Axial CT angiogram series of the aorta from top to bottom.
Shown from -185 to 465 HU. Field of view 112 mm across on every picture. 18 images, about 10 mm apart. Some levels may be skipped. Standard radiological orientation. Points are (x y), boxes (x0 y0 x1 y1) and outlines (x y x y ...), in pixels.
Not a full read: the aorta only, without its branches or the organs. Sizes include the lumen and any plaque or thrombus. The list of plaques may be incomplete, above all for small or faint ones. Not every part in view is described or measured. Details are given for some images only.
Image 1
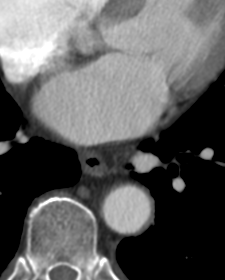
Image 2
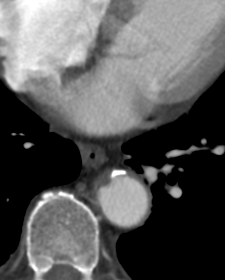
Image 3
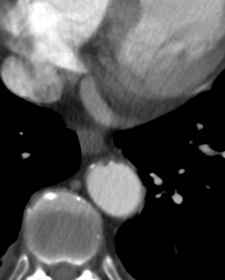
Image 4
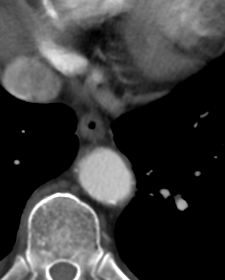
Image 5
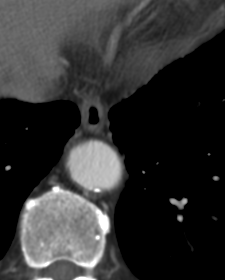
Image 2. Descending aorta outline (113 171 126 172 146 192 146 211 135 224 118 225 102 210 98 191 102 182): not aneurysmal, dissected or narrowed, 28 x 23 mm. Non-calcified plaque or thrombus: (107 181), on the right anterior side. Calcified plaque: (115 173), on the anterior side.
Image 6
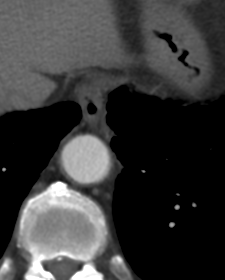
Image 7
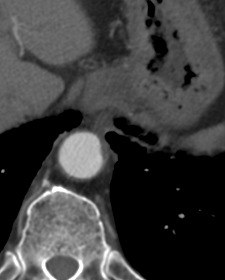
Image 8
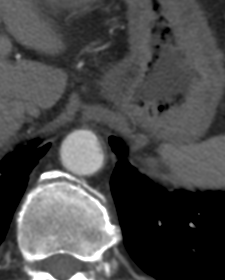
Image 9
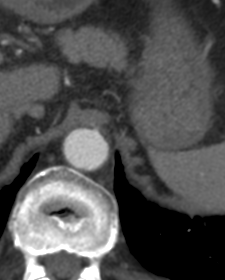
Image 8. Aorta outline (74 131 91 131 101 148 103 161 95 171 89 174 74 173 63 164 60 155 62 144): no aneurysm, dissection or stenosis, 22 x 21 mm.
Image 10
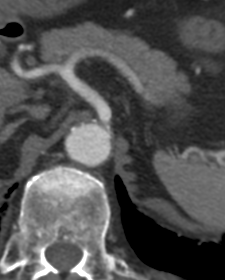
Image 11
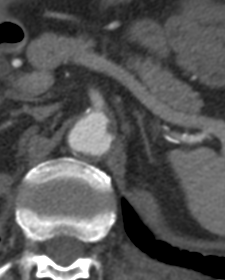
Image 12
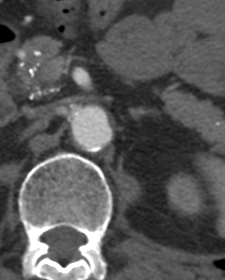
Image 10. Aorta outline (86 124 105 127 111 134 109 153 102 161 94 165 77 161 69 154 66 147 69 134 75 128): single lumen, without aneurysm or stenosis, diameter about 22 mm.
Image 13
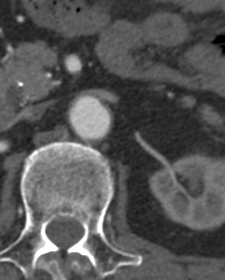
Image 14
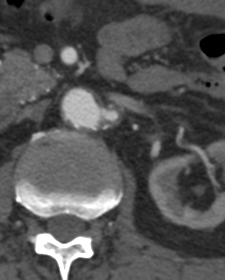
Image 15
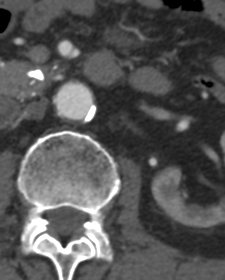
Image 15. Abdominal aorta outline (68 83 81 83 89 91 95 107 93 116 89 120 73 119 58 112 54 97): no aneurysm, dissection or stenosis, 22 x 18 mm. Calcified plaque: (91 112), along the left posterior wall.
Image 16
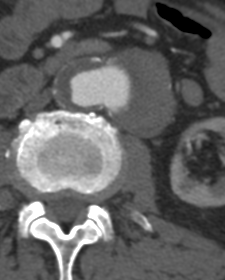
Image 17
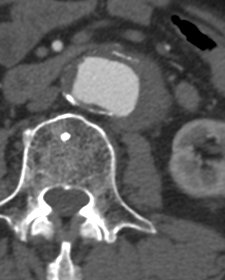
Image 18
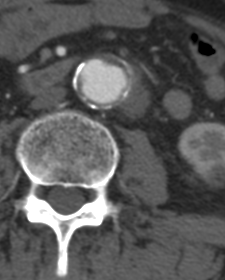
Image 17. Abdominal aorta outline (108 50 119 50 132 56 143 56 158 65 162 71 163 86 169 99 167 111 161 120 146 127 118 130 109 116 89 111 66 99 62 75 67 67 85 55): aneurysmal, short axis about 37 mm (oblique cut). Lumen: (108 84), on the right side. Non-calcified plaque or thrombus: (70 74), on the right side; (152 104), on the left side. Calcified plaque: (69 98), along the right wall.
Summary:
Aneurysm of the abdominal aorta, seen from images 16 to 18, widest on image 16 (short axis about 38 mm). Calcified and non-calcified wall material.